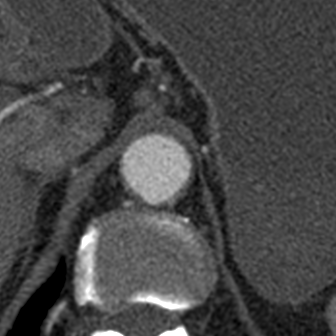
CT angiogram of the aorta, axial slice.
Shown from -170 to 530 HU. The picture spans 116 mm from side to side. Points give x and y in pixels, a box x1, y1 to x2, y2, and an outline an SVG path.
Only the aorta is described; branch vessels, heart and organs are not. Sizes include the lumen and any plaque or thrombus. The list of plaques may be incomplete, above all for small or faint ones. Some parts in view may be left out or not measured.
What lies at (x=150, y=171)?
Contrast-filled lumen of the aorta.
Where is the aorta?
x1=119 y1=133 x2=194 y2=207.
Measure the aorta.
Diameter about 26 mm.
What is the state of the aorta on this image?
No aneurysm, dissection or stenosis.
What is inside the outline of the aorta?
Contrast-filled lumen: outline M152 135L176 142L190 164L188 176L181 185L167 199L155 203L137 192L123 174V155L136 140Z. Non-calcified plaque or thrombus: outline M122 179L140 194L143 203L135 201L125 191Z, on the right posterior side; outline M188 177L192 178L188 192L179 201L161 207L160 202L167 200Z, on the left posterior side.